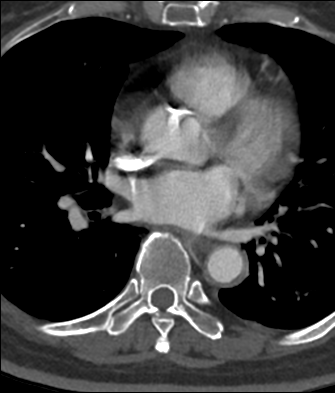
CT angiogram of the chest, axial slice.
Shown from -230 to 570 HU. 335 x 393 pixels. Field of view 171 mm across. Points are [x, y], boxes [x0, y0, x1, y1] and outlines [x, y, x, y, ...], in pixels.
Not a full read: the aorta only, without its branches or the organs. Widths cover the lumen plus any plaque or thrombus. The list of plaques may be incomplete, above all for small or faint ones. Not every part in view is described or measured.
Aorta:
Descending aorta [207, 248, 241, 283]: single lumen, without aneurysm or stenosis, diameter about 18 mm. Contrast-filled lumen: near 310 HU.
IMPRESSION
No aneurysm, dissection or stenosis here.